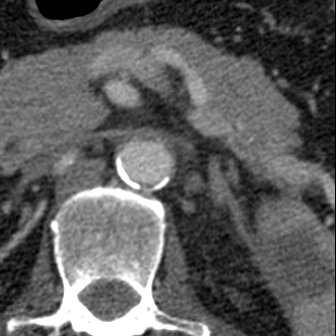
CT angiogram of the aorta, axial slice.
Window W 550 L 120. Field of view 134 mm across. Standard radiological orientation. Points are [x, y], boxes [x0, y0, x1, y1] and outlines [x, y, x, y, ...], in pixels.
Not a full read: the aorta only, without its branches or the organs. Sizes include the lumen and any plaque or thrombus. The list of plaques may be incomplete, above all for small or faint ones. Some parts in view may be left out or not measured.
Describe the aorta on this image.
Aorta: [117, 141, 170, 189]
- finding: no aneurysm, dissection or stenosis
- size: measuring 22 by 20 mm
- patent lumen: outline [131, 141, 159, 144, 170, 156, 168, 174, 158, 184, 141, 180, 134, 182, 127, 175, 118, 154], near 200 HU
- calcified plaque: [124, 176], on the right posterior side; [164, 182], on the left posterior side